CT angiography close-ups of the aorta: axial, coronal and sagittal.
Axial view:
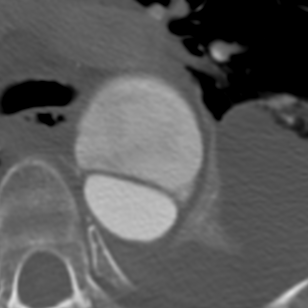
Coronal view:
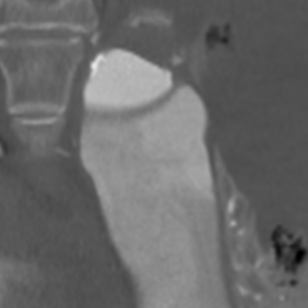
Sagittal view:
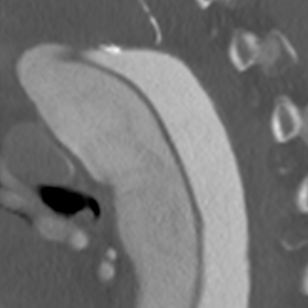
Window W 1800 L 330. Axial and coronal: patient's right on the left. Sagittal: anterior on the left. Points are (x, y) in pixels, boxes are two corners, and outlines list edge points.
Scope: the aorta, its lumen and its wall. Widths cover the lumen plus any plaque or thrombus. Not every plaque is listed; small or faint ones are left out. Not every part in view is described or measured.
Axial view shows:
Descending aorta (69, 74)-(202, 242): dissection, with two lumens. True lumen: (134, 211), on the posterior side. False lumen: outline (127, 74) (130, 77) (150, 74) (162, 79) (195, 115) (202, 139) (202, 162) (189, 194) (176, 194) (133, 175) (88, 170) (74, 154) (77, 124) (92, 97) (108, 81), on the anterior side, near 490 HU.
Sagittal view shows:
Aorta from the arch to the descending thoracic part (0, 0)-(200, 162): dissected and aneurysmal. True lumen: (161, 77). False lumen: (82, 105), about 500 HU. Non-calcified plaque or thrombus: (58, 22).
Descending aorta (82, 83)-(257, 307): dissection, with two lumens. True lumen: (209, 171). False lumen: (152, 208), near 430 HU.
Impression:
Dissection of the descending aorta. Aneurysm with dissection of the aortic arch and descending aorta.